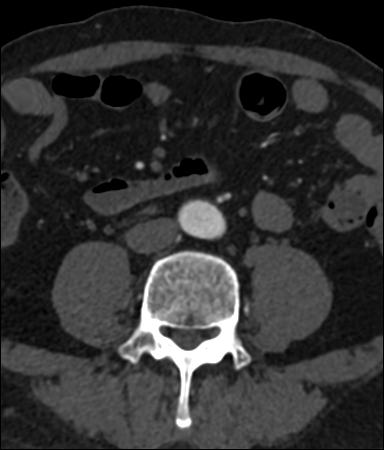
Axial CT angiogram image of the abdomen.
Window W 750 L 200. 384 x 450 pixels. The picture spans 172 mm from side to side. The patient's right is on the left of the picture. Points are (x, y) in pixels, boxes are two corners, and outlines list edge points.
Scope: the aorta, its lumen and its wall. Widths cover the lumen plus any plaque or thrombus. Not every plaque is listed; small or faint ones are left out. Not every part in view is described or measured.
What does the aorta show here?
Abdominal aorta: (179, 201)-(224, 237)
- finding: unremarkable
- size: about 16 mm wide, cut at a slant
- patent lumen: about 320 HU